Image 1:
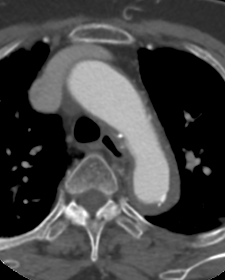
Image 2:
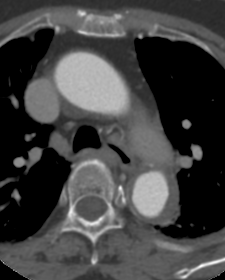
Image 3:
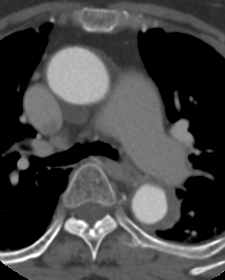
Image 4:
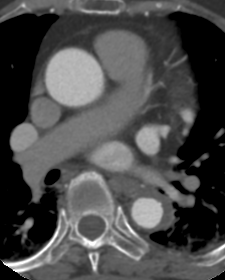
Axial CT angiography series of the aorta from top to bottom.
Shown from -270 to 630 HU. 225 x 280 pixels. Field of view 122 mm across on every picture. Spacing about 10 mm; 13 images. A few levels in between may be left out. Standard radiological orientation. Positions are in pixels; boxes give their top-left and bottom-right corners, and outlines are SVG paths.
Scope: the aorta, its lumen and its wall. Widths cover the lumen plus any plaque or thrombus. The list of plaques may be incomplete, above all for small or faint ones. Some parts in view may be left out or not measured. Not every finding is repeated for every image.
Image 2. Ascending aorta x1=54 y1=52 x2=127 y2=113: no aneurysm, dissection or stenosis, short axis about 29 mm (oblique cut). Descending aorta x1=127 y1=166 x2=177 y2=223: not aneurysmal, dissected or narrowed, about 28 mm wide, cut at a slant. Contrast-filled lumen: (x=153, y=189). Non-calcified plaque or thrombus: (x=169, y=208), nearly circumferential.
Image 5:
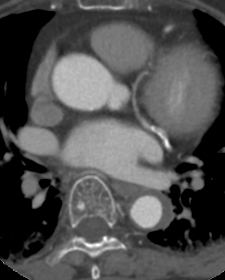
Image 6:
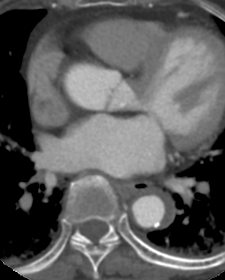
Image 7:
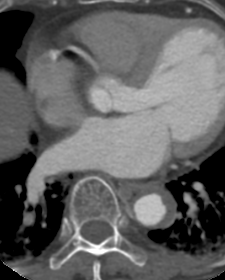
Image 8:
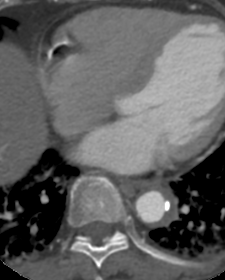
Image 6. Descending aorta x1=130 y1=189 x2=174 y2=228: no aneurysm, dissection or stenosis, measuring 25 by 22 mm. Contrast-filled lumen: (x=148, y=210). Non-calcified plaque or thrombus: (x=169, y=209), along the left anterior wall. Wall calcification: (x=156, y=224), on the posterior side.
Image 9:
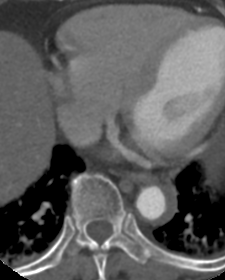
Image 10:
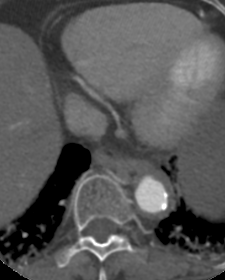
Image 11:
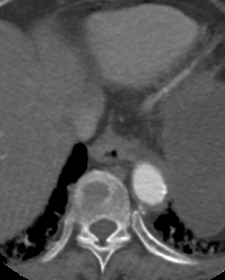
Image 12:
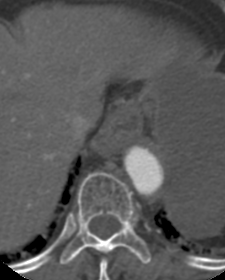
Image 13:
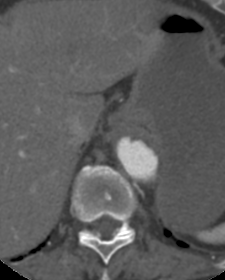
Image 12. Descending aorta x1=125 y1=144 x2=168 y2=197: no aneurysm, dissection or stenosis, about 22 mm wide, cut at a slant. Contrast-filled lumen: (x=144, y=170). Non-calcified plaque or thrombus: (x=155, y=152), along the anterior wall; (x=161, y=188), on the left posterior side.
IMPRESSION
Borderline calibre of the ascending aorta, seen on image 3. No dissection or stenosis on these images. Atherosclerosis, with calcified plaque and non-calcified plaque or thrombus.